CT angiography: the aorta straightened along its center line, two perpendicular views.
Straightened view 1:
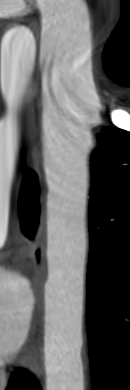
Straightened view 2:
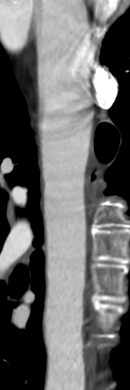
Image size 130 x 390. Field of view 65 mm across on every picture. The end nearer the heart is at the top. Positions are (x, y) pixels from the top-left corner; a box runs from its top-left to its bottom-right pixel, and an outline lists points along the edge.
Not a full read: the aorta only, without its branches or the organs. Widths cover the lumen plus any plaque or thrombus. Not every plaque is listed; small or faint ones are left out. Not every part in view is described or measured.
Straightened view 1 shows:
Aorta from the ascending part to the descending thoracic part (29, 0)-(101, 389): no aneurysm, dissection or stenosis, greatest width here about 28 mm. Non-calcified wall material: outline (83, 345) (86, 347) (85, 367) (82, 365) (80, 353).
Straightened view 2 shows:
Aorta from the ascending part to the descending thoracic part (37, 0)-(97, 389): no aneurysm, dissection or stenosis, up to about 28 mm wide on this picture.
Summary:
No aneurysm, dissection or stenosis here. Atherosclerosis, with non-calcified plaque or thrombus.